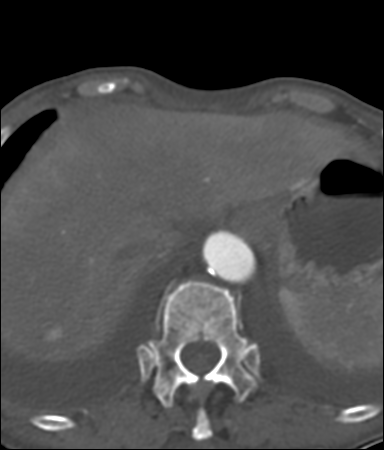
CT angiography of the aorta, axial slice.
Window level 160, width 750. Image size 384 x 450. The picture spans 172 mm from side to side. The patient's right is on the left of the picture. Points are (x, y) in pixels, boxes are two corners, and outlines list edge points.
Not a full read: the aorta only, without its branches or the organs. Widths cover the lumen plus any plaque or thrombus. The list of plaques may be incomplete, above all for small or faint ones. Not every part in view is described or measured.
Aorta:
Aorta (206, 234)-(251, 278): single lumen, without aneurysm or stenosis, short axis about 19 mm (oblique cut). Calcified plaque: (211, 271), along the right posterior wall.
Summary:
No aneurysm, dissection or stenosis here. Atherosclerosis, with calcified plaque.